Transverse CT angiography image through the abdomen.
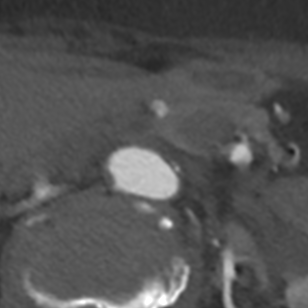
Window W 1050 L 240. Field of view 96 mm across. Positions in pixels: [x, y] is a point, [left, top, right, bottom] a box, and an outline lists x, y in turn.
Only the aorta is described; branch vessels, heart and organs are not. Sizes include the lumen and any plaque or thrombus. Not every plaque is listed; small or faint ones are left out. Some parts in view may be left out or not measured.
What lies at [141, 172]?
Lumen of the abdominal aorta.
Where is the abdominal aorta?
Outline [120, 149, 144, 149, 170, 160, 175, 165, 175, 191, 164, 198, 152, 198, 109, 183, 105, 169].
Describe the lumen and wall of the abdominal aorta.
Lumen: near 500 HU. Non-calcified plaque or thrombus: [109, 177], on the right side, near 80 HU.
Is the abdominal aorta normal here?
No aneurysm, dissection or stenosis.
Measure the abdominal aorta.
Short axis about 14 mm (oblique cut).